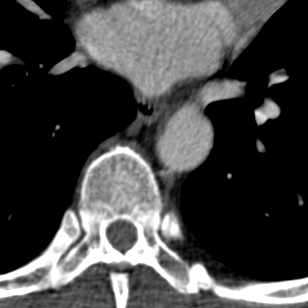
Axial CT angiogram image of the chest.
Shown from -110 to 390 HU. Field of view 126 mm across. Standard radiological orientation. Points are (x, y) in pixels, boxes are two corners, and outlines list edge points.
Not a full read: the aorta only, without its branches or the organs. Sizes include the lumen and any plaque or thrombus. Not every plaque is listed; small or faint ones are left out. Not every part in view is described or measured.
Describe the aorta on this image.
Descending thoracic aorta: (155, 107)-(213, 170)
- finding: not aneurysmal, dissected or narrowed
- size: 26 x 24 mm
- non-calcified wall material: outline (173, 111) (175, 114) (156, 142) (155, 135) (160, 122), on the right anterior side